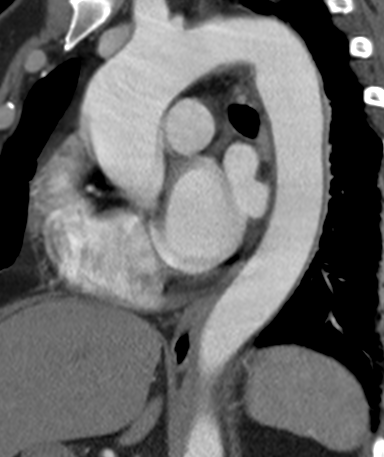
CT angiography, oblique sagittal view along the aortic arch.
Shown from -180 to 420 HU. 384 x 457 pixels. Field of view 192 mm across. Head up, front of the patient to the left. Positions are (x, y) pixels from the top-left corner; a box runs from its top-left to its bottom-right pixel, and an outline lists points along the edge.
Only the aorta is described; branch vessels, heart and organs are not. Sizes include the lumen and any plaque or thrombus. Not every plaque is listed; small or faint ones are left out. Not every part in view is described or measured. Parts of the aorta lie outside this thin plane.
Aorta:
Aorta from the ascending part to the descending thoracic part (81, 18)-(322, 375): mildly dilated in the arch, up to about 39 mm wide on this picture.
Aorta outline (203, 414) (208, 414) (215, 423) (222, 448) (221, 456) (184, 456) (195, 421): no aneurysm, dissection or stenosis, only partly in this plane.
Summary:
Mild dilatation of the aortic arch.